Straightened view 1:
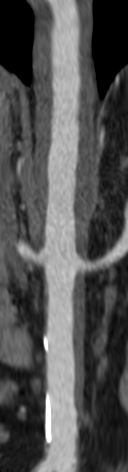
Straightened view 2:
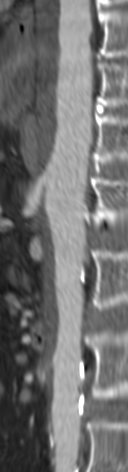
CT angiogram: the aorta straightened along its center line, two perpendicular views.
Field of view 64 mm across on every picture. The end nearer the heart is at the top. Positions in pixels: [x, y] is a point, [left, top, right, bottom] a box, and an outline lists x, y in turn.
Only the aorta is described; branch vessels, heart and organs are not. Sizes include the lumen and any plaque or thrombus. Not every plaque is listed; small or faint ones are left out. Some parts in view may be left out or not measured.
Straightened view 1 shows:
Aorta from the descending thoracic part to the abdominal part [32, 0, 97, 471]: non-enhancing thickening of the wall that narrows the lumen, up to about 30 mm wide on this picture. Contrast-filled lumen: outline [49, 0, 73, 0, 77, 16, 73, 241, 77, 257, 86, 266, 75, 271, 71, 292, 73, 405, 78, 422, 72, 459, 75, 471, 37, 470, 52, 443, 47, 377, 49, 289, 46, 267, 38, 256, 46, 242, 48, 158, 55, 108, 52, 37, 56, 24]. Wall thickening: outline [38, 0, 48, 0, 55, 24, 51, 37, 54, 108, 47, 158, 45, 217, 41, 212, 44, 207, 37, 202, 38, 183, 34, 171, 37, 104, 32, 47]; outline [80, 269, 84, 274, 85, 283, 82, 419, 77, 417, 74, 405, 75, 364, 72, 350, 74, 318, 72, 316, 72, 292, 74, 277]; outline [74, 0, 91, 0, 89, 65, 96, 87, 92, 124, 97, 166, 96, 182, 91, 184, 94, 189, 86, 192, 90, 198, 86, 262, 78, 257, 74, 241, 80, 87]. Calcified plaque: [46, 344]; [48, 430].
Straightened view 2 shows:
Aorta from the descending thoracic part to the abdominal part [35, 0, 95, 471]: non-enhancing thickening of the wall that narrows the lumen, up to about 28 mm wide on this picture. Contrast-filled lumen: [65, 183]. Wall thickening: [48, 41]; [50, 305]. Calcified plaque: [81, 370]; [81, 402]; [82, 278].
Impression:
Non-enhancing wall thickening of the descending aorta and abdominal aorta. Calcified plaque.